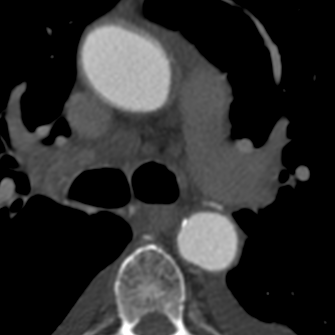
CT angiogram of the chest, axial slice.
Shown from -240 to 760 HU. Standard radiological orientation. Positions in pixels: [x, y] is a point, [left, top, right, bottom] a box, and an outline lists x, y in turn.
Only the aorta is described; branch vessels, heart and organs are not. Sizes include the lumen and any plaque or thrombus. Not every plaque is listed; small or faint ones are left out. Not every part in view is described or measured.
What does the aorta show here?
Ascending aorta [78, 20, 176, 113]: no dissection or stenosis seen. Patent lumen: about 470 HU.
Descending thoracic aorta [177, 211, 238, 272]: single lumen, without aneurysm or stenosis. Wall calcification: [185, 222], on the right anterior side.